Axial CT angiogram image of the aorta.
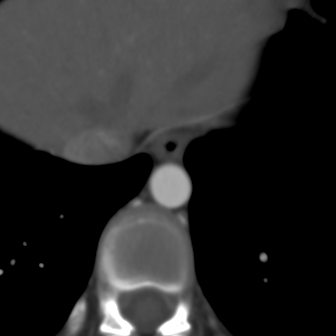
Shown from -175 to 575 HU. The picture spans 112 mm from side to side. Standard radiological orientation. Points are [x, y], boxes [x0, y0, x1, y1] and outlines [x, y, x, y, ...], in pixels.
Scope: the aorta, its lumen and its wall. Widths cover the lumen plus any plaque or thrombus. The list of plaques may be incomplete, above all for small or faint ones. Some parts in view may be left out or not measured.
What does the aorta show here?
Aorta [151, 167, 188, 206]: single lumen, without aneurysm or stenosis, measuring 14 by 13 mm.